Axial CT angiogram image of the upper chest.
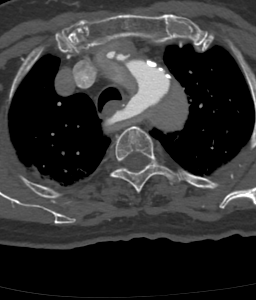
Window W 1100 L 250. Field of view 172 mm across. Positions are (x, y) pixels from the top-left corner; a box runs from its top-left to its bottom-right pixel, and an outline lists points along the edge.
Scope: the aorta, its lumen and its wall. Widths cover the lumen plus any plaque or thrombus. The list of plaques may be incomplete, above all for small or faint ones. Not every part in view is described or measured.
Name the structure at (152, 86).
True lumen of the aortic arch.
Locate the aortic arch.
Outline (117, 37) (134, 41) (146, 57) (167, 72) (171, 81) (181, 89) (189, 105) (188, 117) (181, 126) (172, 130) (155, 126) (141, 106) (132, 99) (131, 91) (103, 71) (97, 61) (97, 54) (106, 42).
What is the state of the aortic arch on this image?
Dissected, with a true and a false lumen.
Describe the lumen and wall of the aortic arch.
True lumen: outline (111, 50) (128, 55) (125, 61) (143, 60) (149, 71) (163, 70) (164, 76) (169, 78) (168, 91) (157, 103) (146, 108) (134, 101) (132, 96) (137, 92) (138, 83) (131, 73) (131, 64) (125, 65) (114, 56) (109, 58) (107, 54). False lumen: outline (117, 37) (134, 41) (145, 54) (144, 60) (129, 59) (129, 53) (116, 53) (113, 49) (106, 54) (109, 59) (114, 57) (117, 61) (124, 62) (134, 79) (132, 83) (134, 88) (110, 78) (97, 61) (97, 54) (103, 45); outline (171, 81) (181, 89) (188, 101) (189, 113) (181, 126) (172, 130) (164, 130) (155, 126) (143, 110) (157, 104) (161, 100) (169, 91). Calcified plaque: (152, 64); (168, 76).
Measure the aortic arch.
Seen along its length, about 29 mm in width.